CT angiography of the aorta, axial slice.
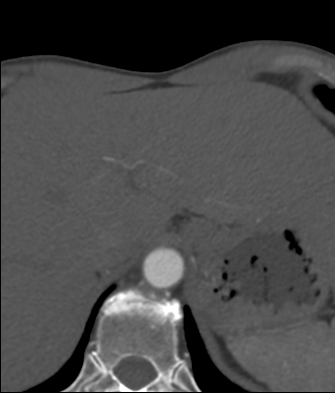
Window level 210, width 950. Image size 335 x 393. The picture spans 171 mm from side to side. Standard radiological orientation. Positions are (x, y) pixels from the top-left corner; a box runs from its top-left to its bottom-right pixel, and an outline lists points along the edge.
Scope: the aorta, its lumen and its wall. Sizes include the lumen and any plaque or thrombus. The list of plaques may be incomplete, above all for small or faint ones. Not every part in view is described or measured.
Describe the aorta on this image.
Aorta (145, 250)-(181, 286): single lumen, without aneurysm or stenosis, about 19 mm across.